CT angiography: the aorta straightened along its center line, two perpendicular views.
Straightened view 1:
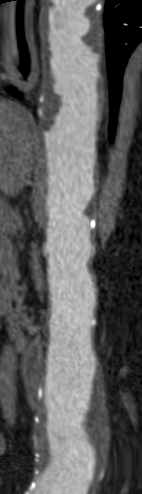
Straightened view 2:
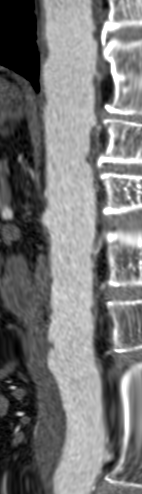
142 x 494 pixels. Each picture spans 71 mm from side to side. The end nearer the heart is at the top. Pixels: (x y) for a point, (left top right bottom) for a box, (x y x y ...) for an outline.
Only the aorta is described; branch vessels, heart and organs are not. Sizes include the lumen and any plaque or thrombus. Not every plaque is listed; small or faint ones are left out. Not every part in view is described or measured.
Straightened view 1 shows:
Aorta from the descending thoracic part to the abdominal part (38 0 105 348): no aneurysm, dissection or stenosis, greatest width here about 30 mm. Non-calcified wall material: outline (43 0 52 0 55 6 48 10 47 38 51 52 49 64 55 80 52 86 61 97 55 122 48 131 41 121 44 100 39 94 45 87 42 82 46 76 40 42 40 25 44 18 38 17); outline (93 194 96 195 96 200 92 207 97 213 91 220 84 213 84 209); outline (93 6 96 10 95 16 101 18 102 32 98 43 100 45 98 55 93 54 80 39 87 34 90 27 89 20 84 16 85 10). Calcified plaque: (93 223); (98 7).
Abdominal aorta (27 342 109 493): aneurysmal, up to about 37 mm wide on this picture. Patent lumen: outline (88 342 95 357 94 371 81 425 93 453 91 479 86 493 35 493 36 483 42 479 54 456 46 428 44 395 49 350), near 250 HU. Non-calcified wall material: (41 385); outline (42 403 45 404 45 428 53 456 39 481 34 473 37 456 34 444 38 442 34 437 34 427 38 424 36 409); outline (96 360 102 372 100 381 108 425 107 460 93 483 92 493 87 493 93 475 94 453 82 423 83 413 88 409). Calcified plaque: (33 485).
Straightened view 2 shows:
Aorta from the descending thoracic part to the abdominal part (36 0 102 359): no aneurysm, dissection or stenosis, up to about 28 mm wide on this picture. Non-calcified wall material: (42 34); (93 150).
Abdominal aorta (32 338 110 493): aneurysm, up to about 36 mm wide on this picture. Patent lumen: (84 418). Non-calcified wall material: (50 434).
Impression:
Aneurysm of the abdominal aorta. Calcified and non-calcified wall material.